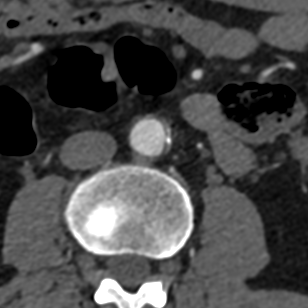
CT angiogram of the abdomen, axial slice.
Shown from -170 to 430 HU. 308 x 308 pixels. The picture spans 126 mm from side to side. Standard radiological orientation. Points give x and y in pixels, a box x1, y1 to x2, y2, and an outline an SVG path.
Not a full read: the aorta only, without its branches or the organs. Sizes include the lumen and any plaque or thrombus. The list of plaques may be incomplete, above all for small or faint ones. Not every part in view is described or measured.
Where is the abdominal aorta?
x1=132 y1=115 x2=173 y2=155.
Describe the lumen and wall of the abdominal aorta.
Contrast-filled lumen: (x=146, y=138). Non-calcified plaque or thrombus: (x=165, y=123), on the left anterior side, about 60 HU.
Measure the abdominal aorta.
Measuring 17 by 17 mm.
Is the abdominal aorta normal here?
Not aneurysmal, dissected or narrowed.